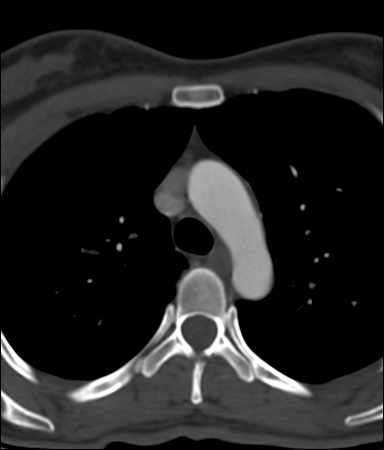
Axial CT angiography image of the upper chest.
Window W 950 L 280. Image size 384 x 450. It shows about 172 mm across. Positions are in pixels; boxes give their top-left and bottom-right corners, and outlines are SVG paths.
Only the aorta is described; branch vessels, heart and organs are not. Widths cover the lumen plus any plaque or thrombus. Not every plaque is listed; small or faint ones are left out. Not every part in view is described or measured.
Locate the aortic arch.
Outline M201 162L220 164L237 178L257 219L261 243L269 263L264 292L258 296H248L237 287L234 273L239 262L219 227L211 222L191 199V175Z.
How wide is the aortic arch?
Cut lengthwise, about 22 mm wide.
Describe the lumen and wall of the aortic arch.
Patent lumen: near 400 HU.
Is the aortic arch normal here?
Normal.